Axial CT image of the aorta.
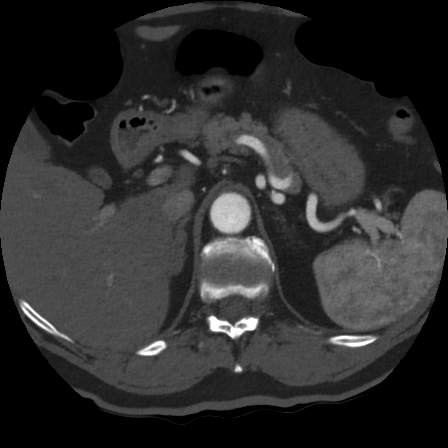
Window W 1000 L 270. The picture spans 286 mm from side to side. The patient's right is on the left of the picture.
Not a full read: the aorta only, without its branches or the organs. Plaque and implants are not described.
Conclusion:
Contrast-enhanced, arterial phase. The aortic blood measures about 530 HU. No aneurysm or dissection.